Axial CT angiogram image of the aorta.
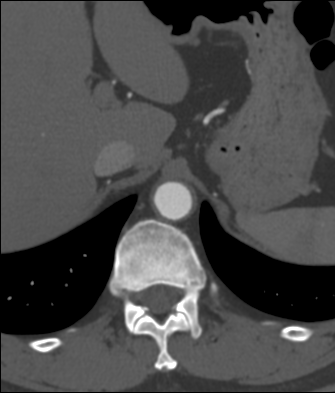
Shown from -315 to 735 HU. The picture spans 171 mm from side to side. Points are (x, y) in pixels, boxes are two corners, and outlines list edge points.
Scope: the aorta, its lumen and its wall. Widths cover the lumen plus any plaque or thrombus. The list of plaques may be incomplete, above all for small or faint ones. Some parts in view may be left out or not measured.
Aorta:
Aorta outline (165, 182) (178, 182) (189, 190) (192, 205) (181, 218) (169, 219) (162, 215) (155, 205) (155, 192): not aneurysmal, dissected or narrowed, 20 x 19 mm.
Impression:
No aneurysm, dissection or stenosis here.